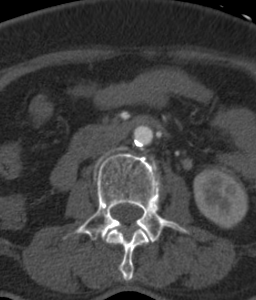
CT angiogram of the abdomen, axial slice.
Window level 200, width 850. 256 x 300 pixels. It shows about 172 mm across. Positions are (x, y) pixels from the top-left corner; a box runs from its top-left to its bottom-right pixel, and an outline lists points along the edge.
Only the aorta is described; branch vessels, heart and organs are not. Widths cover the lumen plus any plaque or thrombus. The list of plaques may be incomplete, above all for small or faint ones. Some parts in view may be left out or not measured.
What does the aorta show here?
Abdominal aorta: (134, 127)-(151, 146)
- finding: no aneurysm, dissection or stenosis
- size: 14 x 12 mm
- contrast-filled lumen: near 330 HU
- calcified plaque: (137, 143), on the right posterior side